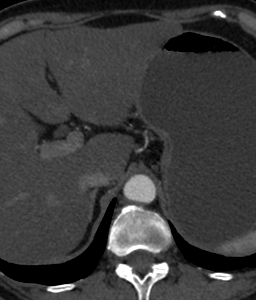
CT angiogram of the aorta, axial slice.
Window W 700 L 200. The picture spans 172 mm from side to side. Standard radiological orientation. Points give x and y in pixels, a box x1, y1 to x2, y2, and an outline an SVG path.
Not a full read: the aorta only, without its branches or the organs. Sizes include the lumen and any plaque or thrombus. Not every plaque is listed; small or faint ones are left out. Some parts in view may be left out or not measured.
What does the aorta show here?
Aorta outline M136 176H144L152 183L154 196L150 200L144 201L133 199L126 195V184Z: single lumen, without aneurysm or stenosis, measuring 21 by 17 mm.